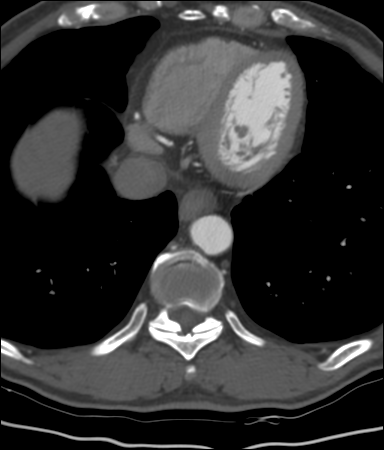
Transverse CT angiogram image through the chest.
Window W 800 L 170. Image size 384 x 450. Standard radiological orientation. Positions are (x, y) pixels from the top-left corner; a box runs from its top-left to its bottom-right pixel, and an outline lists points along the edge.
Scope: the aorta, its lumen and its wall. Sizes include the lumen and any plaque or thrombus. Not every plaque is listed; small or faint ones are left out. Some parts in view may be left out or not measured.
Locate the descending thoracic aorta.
(191, 216)-(230, 252).
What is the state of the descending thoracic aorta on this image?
No aneurysm, dissection or stenosis.
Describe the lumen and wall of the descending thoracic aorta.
Contrast-filled lumen: about 350 HU.